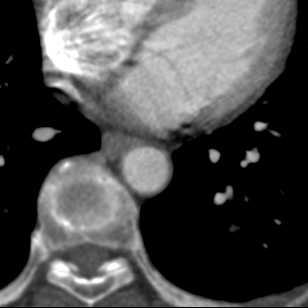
Axial CT angiogram image of the chest.
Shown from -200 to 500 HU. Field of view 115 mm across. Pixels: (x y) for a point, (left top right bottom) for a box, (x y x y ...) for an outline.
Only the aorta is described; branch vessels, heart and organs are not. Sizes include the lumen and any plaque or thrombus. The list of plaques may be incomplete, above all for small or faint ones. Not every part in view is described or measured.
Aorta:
Descending thoracic aorta outline (133 149 153 149 164 156 166 174 157 189 139 191 128 182 124 158): not aneurysmal, dissected or narrowed, 17 x 16 mm. Contrast-filled lumen: near 260 HU.
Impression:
No aneurysm, dissection or stenosis here.